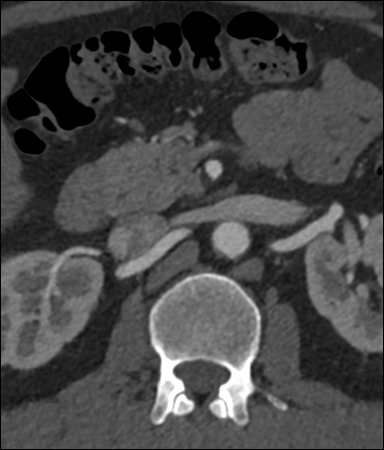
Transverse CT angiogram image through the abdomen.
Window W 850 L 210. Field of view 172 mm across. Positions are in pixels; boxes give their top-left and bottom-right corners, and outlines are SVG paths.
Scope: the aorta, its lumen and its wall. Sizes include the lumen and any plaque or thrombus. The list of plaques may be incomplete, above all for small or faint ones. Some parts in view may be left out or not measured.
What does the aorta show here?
Abdominal aorta x1=213 y1=222 x2=246 y2=257: not aneurysmal, dissected or narrowed, measuring 16 by 15 mm. Patent lumen: about 300 HU.